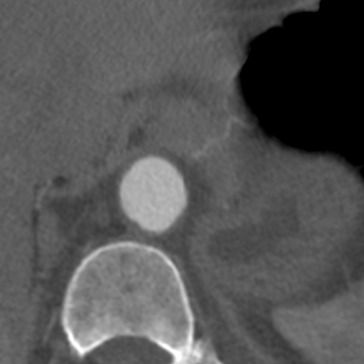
Axial CT angiography image of the aorta.
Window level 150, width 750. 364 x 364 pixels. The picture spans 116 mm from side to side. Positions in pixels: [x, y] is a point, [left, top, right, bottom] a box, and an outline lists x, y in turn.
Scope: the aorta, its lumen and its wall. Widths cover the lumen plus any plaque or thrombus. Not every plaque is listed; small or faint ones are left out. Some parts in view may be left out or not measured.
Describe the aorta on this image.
[{"segment": "aorta", "location": "[114, 157, 187, 232]", "finding": "not aneurysmal, dissected or narrowed", "size": "about 24 mm across"}]